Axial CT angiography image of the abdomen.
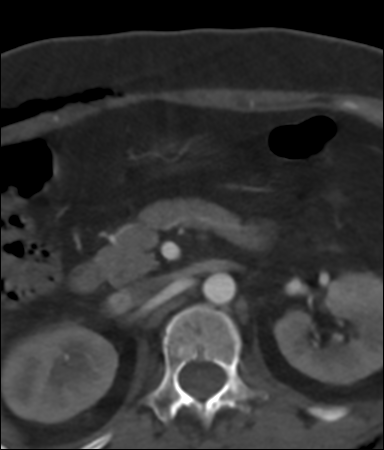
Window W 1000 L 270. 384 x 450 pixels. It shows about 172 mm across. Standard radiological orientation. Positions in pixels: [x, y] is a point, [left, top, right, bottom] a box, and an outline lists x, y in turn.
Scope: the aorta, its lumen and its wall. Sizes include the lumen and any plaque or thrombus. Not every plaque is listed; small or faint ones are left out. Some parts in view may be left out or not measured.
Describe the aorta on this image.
Abdominal aorta: [204, 275, 233, 303]
- finding: normal
- size: measuring 14 by 13 mm